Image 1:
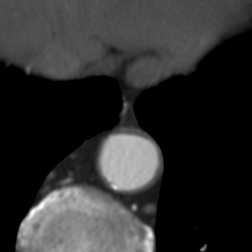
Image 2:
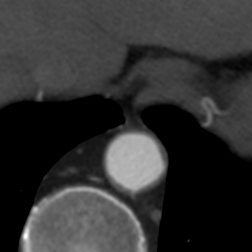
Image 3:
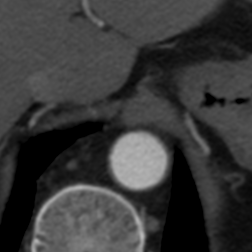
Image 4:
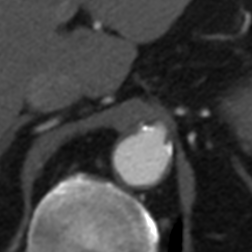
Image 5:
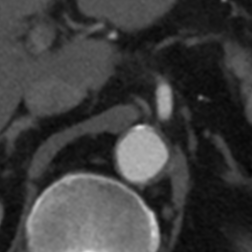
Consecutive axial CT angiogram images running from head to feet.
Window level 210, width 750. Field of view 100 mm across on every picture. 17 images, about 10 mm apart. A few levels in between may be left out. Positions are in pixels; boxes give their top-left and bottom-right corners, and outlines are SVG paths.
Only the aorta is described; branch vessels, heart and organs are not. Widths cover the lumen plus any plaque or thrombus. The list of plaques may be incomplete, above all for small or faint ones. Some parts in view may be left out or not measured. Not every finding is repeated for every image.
Image 2. Aorta x1=102 y1=131 x2=164 y2=193: single lumen, without aneurysm or stenosis, about 25 mm across. Contrast-filled lumen: (x=134, y=160).
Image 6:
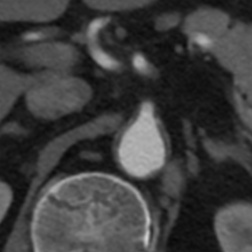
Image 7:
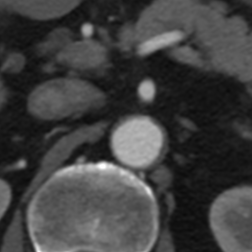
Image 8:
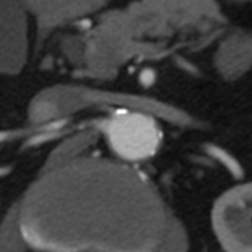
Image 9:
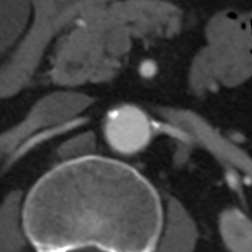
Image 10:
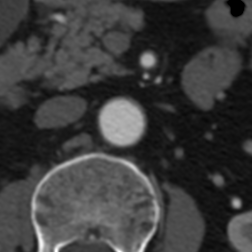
Image 8. Abdominal aorta x1=106 y1=109 x2=160 y2=159: not aneurysmal, dissected or narrowed, measuring 22 by 18 mm. Wall calcification: (x=122, y=111), on the right anterior side.
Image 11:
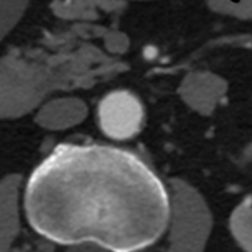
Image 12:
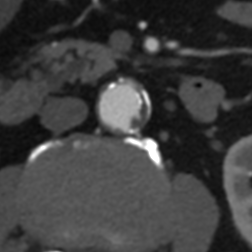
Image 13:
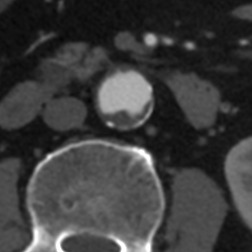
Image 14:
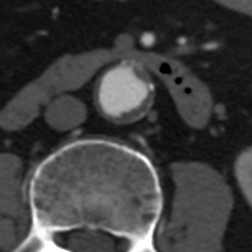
Image 13. Abdominal aorta x1=99 y1=72 x2=152 y2=130: no aneurysm, dissection or stenosis, 24 x 21 mm. Contrast-filled lumen: (x=125, y=91), on the anterior side. Non-calcified wall material: (x=123, y=120), on the posterior side.
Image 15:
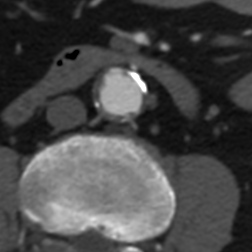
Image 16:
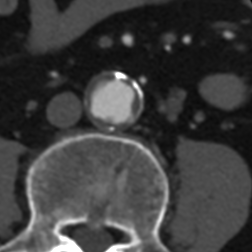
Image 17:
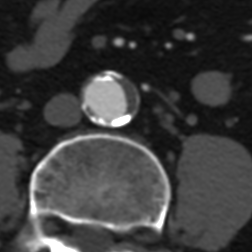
Image 17. Abdominal aorta x1=82 y1=72 x2=137 y2=127: single lumen, without aneurysm or stenosis, about 22 mm across. Contrast-filled lumen: (x=106, y=100). Non-calcified wall material: (x=130, y=95), along the left wall. Wall calcification: (x=107, y=78), along the anterior wall; (x=123, y=120), on the posterior side.
IMPRESSION
No aneurysm, dissection or stenosis on these images. Atherosclerosis, with calcified plaque and non-calcified plaque or thrombus.